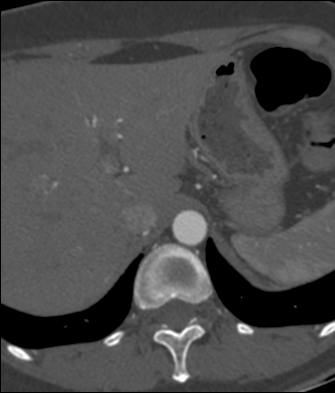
Transverse CT angiography image through the aorta.
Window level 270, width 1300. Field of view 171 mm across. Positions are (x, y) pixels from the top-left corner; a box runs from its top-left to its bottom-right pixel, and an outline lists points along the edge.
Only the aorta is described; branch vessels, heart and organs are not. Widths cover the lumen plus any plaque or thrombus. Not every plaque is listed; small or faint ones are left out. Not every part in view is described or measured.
FINDINGS
Aorta outline (182, 211) (195, 211) (205, 220) (206, 232) (198, 243) (182, 243) (174, 236) (174, 219): unremarkable, 18 x 17 mm. Contrast-filled lumen: about 480 HU.
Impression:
Normal aorta here.